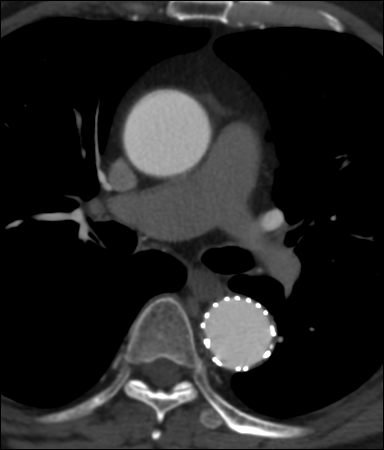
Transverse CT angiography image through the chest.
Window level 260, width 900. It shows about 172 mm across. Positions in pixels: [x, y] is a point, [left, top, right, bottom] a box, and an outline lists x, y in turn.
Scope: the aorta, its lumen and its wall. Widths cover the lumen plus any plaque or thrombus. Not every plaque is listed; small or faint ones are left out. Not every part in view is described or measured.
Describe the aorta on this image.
Ascending aorta [123, 90, 209, 176]: borderline in width, below aneurysm size; no dissection or stenosis, diameter about 39 mm. Contrast-filled lumen: near 400 HU.
Descending thoracic aorta [206, 302, 267, 366]: single lumen, without aneurysm or stenosis, measuring 30 by 27 mm. A ring of very dense spots lines the wall, from a stent or heavy calcification.